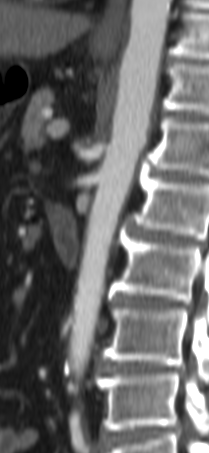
Sagittal CT angiography reformat of the abdominal aorta.
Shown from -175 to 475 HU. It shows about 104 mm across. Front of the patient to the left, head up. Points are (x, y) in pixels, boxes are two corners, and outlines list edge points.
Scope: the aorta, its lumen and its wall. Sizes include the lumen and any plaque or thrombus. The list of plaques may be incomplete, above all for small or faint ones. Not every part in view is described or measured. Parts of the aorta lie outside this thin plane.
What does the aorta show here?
Aorta from the descending thoracic part to the abdominal part outline (130, 0) (172, 0) (160, 55) (157, 118) (113, 230) (88, 368) (82, 370) (82, 381) (66, 381) (62, 354) (67, 317) (87, 208) (93, 205) (94, 180) (113, 133) (111, 93): single lumen, without aneurysm or stenosis, greatest width here about 24 mm. Non-calcified plaque or thrombus: outline (72, 369) (78, 374) (82, 373) (84, 377) (82, 381) (66, 380); outline (128, 11) (131, 12) (129, 38) (121, 57) (120, 68) (116, 72) (117, 54) (121, 50) (122, 32); outline (154, 97) (157, 98) (157, 118) (151, 122) (149, 114). Calcified plaque: (66, 370).